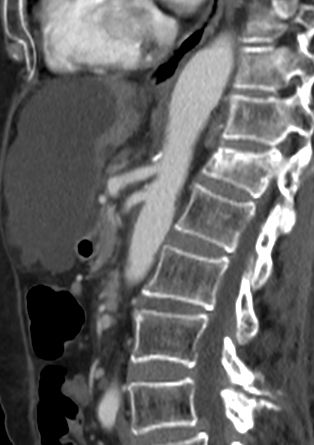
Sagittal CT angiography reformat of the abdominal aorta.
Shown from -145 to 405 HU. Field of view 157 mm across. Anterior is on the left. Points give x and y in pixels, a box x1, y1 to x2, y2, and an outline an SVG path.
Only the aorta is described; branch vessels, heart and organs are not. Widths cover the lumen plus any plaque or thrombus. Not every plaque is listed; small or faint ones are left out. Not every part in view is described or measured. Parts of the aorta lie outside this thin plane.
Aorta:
Aorta from the diaphragm to the abdominal part outline M221 35L231 38L232 69L220 99L193 142L180 201L169 229L146 272L139 280H129L127 267L132 233L145 203L140 199L142 193L157 176L153 174L152 161L163 149L171 94L183 68L195 53L210 47Z: no aneurysm, dissection or stenosis, up to about 23 mm wide on this picture. Non-calcified plaque or thrombus: (x=178, y=200), about 50 HU. Wall calcification: (x=157, y=157).
IMPRESSION
No aneurysm, dissection or stenosis here. Atherosclerosis, with calcified plaque and non-calcified plaque or thrombus.